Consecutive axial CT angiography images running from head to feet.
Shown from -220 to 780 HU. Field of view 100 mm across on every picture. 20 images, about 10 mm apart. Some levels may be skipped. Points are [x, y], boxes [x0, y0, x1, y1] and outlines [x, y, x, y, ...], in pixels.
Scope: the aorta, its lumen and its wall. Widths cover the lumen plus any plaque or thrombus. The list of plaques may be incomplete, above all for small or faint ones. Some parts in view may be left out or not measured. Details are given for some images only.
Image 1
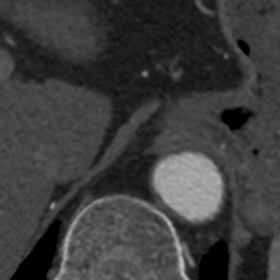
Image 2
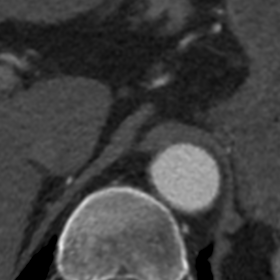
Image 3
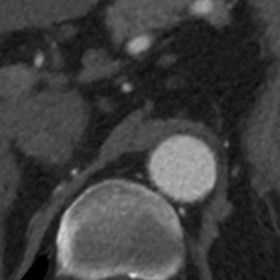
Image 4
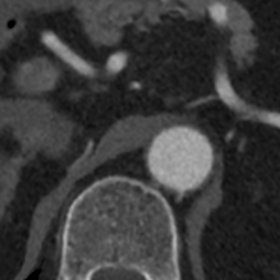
Image 3. Aorta [150, 135, 215, 200]: not aneurysmal, dissected or narrowed, 24 x 23 mm.
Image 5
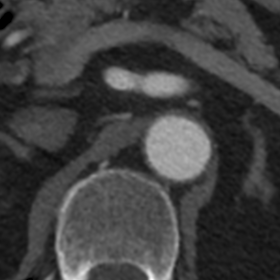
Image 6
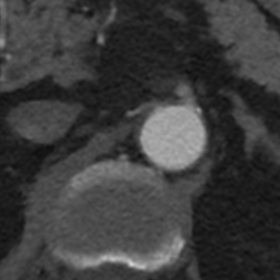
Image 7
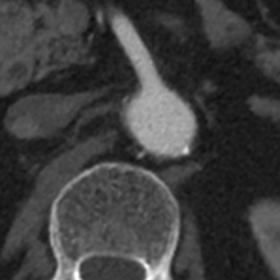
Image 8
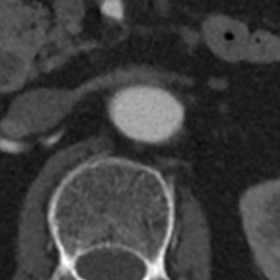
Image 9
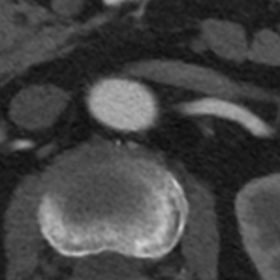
Image 7. Abdominal aorta [126, 70, 194, 157]: not aneurysmal, dissected or narrowed, about 22 mm wide, cut at a slant. Calcified plaque: [185, 150], along the left posterior wall.
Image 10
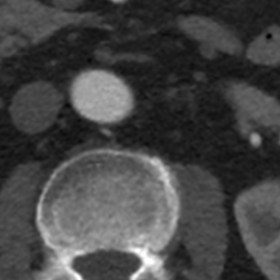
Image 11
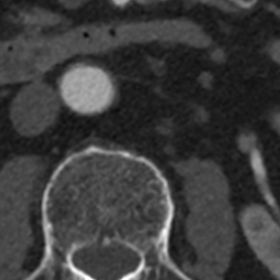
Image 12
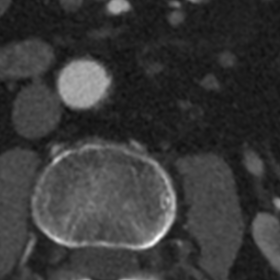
Image 12. Abdominal aorta [58, 60, 106, 106]: no aneurysm, dissection or stenosis, diameter about 17 mm.
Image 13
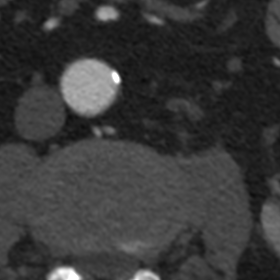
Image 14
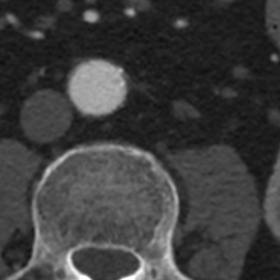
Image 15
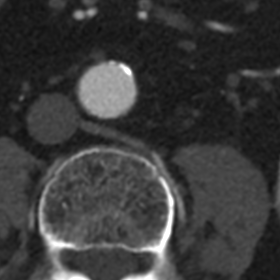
Image 15. Abdominal aorta [79, 60, 134, 117]: not aneurysmal, dissected or narrowed, diameter about 20 mm. Calcified plaque: [127, 70], on the left anterior side.
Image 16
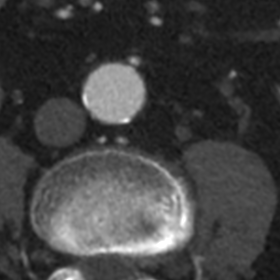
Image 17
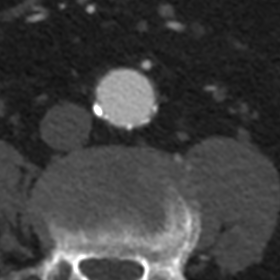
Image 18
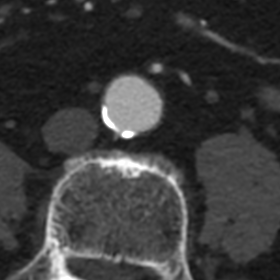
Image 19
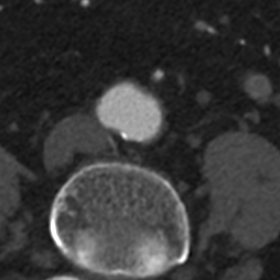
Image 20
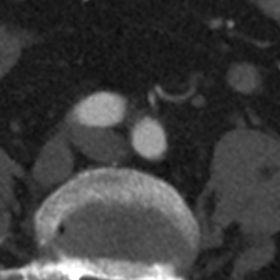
Image 17. Abdominal aorta [94, 70, 159, 129]: not aneurysmal, dissected or narrowed, about 22 mm across. Calcified plaque: [98, 110], on the right posterior side.
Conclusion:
No aneurysm, dissection or stenosis on these images. Aortic wall calcification.